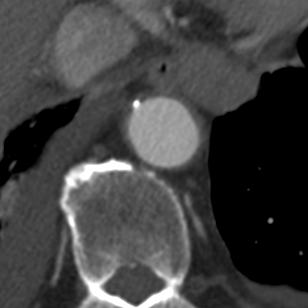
Axial CT angiography image of the aorta.
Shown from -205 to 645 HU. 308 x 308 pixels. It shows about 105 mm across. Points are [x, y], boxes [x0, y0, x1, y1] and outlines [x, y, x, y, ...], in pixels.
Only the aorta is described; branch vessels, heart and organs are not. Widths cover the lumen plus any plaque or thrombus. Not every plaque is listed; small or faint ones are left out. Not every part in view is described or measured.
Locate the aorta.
[122, 93, 202, 166].
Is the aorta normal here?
Not aneurysmal, dissected or narrowed.
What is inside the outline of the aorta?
Lumen: outline [160, 97, 180, 103, 196, 129, 194, 150, 177, 165, 161, 166, 147, 161, 138, 153, 130, 137, 132, 113, 146, 101], near 320 HU. Non-calcified plaque or thrombus: [194, 117], on the left side. Wall calcification: [136, 103], along the right anterior wall.
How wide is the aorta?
28 x 24 mm.